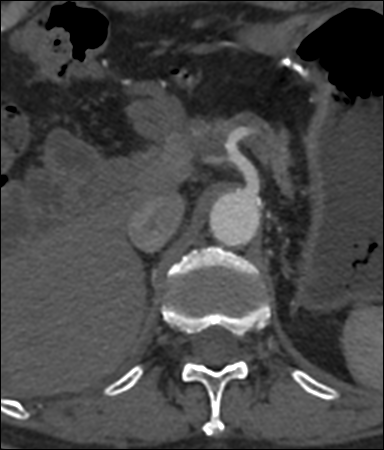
CT angiogram of the aorta, axial slice.
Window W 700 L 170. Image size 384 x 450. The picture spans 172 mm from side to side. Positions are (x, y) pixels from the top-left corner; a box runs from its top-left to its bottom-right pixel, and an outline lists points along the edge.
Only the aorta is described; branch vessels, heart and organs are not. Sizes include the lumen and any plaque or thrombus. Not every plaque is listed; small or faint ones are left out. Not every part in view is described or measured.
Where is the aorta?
Outline (234, 191) (252, 192) (260, 198) (260, 206) (257, 209) (257, 224) (252, 235) (243, 242) (226, 243) (216, 236) (216, 231) (212, 227) (212, 213) (216, 203).
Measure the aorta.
About 23 mm across.
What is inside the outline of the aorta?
Contrast-filled lumen: about 260 HU.
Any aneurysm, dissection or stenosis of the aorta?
Not aneurysmal, dissected or narrowed.